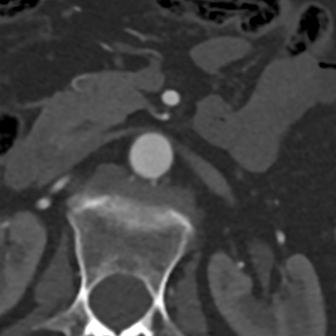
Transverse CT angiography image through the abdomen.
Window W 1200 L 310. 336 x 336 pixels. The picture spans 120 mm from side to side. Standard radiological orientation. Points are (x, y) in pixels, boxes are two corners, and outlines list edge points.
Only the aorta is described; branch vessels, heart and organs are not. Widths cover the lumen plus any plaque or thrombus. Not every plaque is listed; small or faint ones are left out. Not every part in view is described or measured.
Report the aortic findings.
Abdominal aorta (132, 135)-(170, 177): single lumen, without aneurysm or stenosis, about 15 mm across. Lumen: about 430 HU.